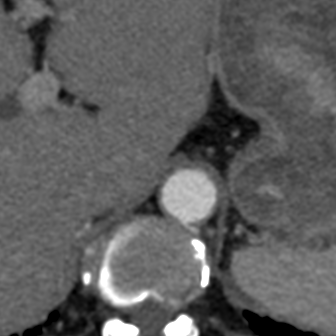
Transverse CT angiography image through the aorta.
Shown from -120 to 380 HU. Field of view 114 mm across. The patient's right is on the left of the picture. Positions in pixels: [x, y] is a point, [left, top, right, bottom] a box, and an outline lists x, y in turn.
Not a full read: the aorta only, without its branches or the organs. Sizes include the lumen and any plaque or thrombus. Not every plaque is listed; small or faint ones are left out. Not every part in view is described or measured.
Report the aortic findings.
Aorta: [164, 172, 214, 220]
- finding: single lumen, without aneurysm or stenosis
- size: diameter about 17 mm